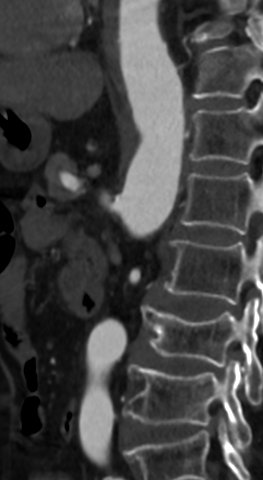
Sagittal CT angiogram reformat of the abdominal aorta.
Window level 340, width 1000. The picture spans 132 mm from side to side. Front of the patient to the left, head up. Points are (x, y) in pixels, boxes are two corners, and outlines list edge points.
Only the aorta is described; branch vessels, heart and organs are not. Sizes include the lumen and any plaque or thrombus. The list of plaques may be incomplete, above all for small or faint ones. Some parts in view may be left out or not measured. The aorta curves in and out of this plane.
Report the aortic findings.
Aorta from the descending thoracic part to the abdominal part outline (103, 0) (159, 0) (158, 28) (187, 89) (182, 103) (189, 131) (183, 139) (176, 196) (164, 222) (145, 235) (133, 235) (114, 211) (114, 195) (126, 180) (121, 178) (125, 162) (141, 139) (130, 128) (134, 121) (127, 119) (106, 63): wider than usual, greatest width here about 32 mm. Non-calcified wall material: (110, 17).
Abdominal aorta outline (107, 319) (112, 319) (122, 325) (126, 335) (126, 344) (119, 359) (112, 363) (103, 379) (113, 411) (107, 455) (105, 458) (91, 458) (82, 447) (79, 432) (81, 406) (91, 379) (87, 360) (87, 343) (94, 327): single lumen, without aneurysm or stenosis, up to about 18 mm wide on this picture.